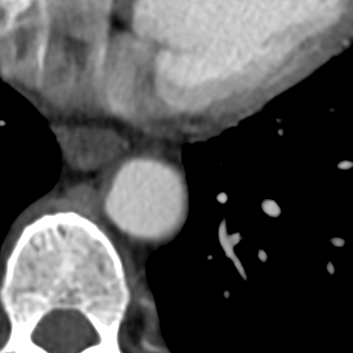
Transverse CT angiography image through the chest.
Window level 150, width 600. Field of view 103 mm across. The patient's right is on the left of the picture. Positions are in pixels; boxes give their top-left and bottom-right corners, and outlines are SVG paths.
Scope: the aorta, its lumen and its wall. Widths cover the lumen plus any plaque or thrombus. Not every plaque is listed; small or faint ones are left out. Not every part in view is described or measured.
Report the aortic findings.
Descending aorta outline M132 160L159 162L176 174L181 186V209L176 221L160 235H134L124 230L106 209L115 177Z: unremarkable, 23 x 22 mm. Patent lumen: about 290 HU.